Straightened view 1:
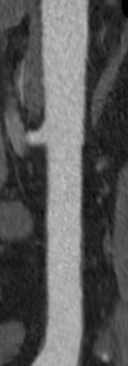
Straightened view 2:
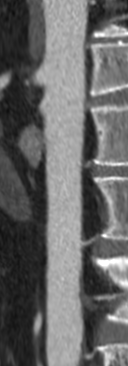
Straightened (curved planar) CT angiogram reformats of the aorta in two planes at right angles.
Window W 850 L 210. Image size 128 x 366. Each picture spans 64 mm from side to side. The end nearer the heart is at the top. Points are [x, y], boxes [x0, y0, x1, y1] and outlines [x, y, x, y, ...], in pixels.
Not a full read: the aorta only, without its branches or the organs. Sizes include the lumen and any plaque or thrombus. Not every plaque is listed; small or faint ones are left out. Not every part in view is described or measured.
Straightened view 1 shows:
Aorta from the diaphragm to the abdominal part: outline [42, 0, 87, 0, 79, 181, 81, 267, 78, 274, 81, 293, 81, 333, 76, 365, 36, 365, 35, 363, 43, 349, 48, 326, 45, 324, 48, 317, 49, 164, 48, 146, 44, 140, 43, 130, 46, 110, 42, 54]
- finding: no aneurysm, dissection or stenosis
- size: up to about 22 mm wide on this picture
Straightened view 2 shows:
Aorta from the diaphragm to the abdominal part: outline [42, 0, 87, 0, 82, 52, 84, 95, 81, 167, 79, 169, 82, 287, 78, 298, 81, 301, 81, 349, 83, 351, 79, 354, 77, 365, 49, 365, 47, 357, 49, 195, 46, 119, 42, 111, 46, 89, 39, 78, 39, 69, 46, 52, 46, 20]
- finding: not aneurysmal, dissected or narrowed
- size: up to about 22 mm wide on this picture
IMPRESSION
No aneurysm, dissection or stenosis here.